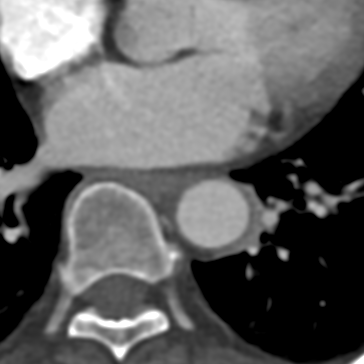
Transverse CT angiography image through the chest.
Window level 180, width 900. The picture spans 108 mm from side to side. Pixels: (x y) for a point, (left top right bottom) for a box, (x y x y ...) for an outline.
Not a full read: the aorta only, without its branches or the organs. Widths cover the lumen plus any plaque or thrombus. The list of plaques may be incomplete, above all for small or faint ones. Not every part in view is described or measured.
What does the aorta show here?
Descending aorta (179 182 257 246): no aneurysm, dissection or stenosis, about 19 mm wide, cut at a slant. Non-calcified plaque or thrombus: (253 214), along the left wall.